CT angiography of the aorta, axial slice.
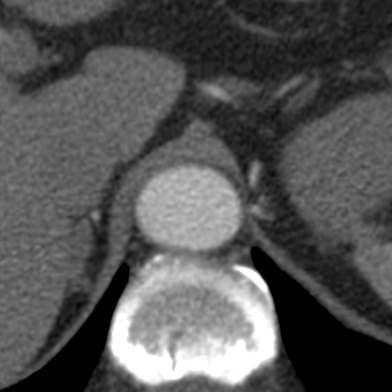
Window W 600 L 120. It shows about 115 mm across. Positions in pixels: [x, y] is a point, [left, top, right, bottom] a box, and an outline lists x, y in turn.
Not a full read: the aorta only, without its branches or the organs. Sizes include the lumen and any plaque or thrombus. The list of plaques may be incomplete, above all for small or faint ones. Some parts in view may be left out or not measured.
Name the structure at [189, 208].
Contrast-filled lumen of the aorta.
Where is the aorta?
Outline [178, 168, 215, 172, 228, 182, 239, 202, 237, 228, 213, 247, 190, 249, 160, 242, 139, 216, 139, 198, 148, 182].
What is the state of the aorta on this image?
Single lumen, without aneurysm or stenosis.
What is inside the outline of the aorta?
Contrast-filled lumen: near 230 HU.
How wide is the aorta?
About 27 mm across.